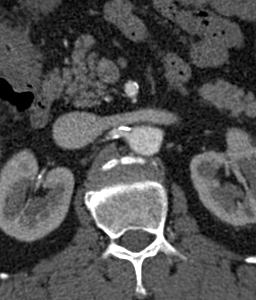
CT angiogram of the abdomen, axial slice.
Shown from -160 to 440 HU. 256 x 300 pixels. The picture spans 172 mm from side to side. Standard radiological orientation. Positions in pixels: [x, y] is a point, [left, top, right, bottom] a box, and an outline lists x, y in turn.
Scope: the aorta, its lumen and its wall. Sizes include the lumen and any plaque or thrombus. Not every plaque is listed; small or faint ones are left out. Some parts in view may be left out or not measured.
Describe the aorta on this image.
[{"segment": "abdominal aorta", "location": "[129, 127, 161, 154]", "finding": "no aneurysm, dissection or stenosis", "size": "measuring 23 by 19 mm"}]